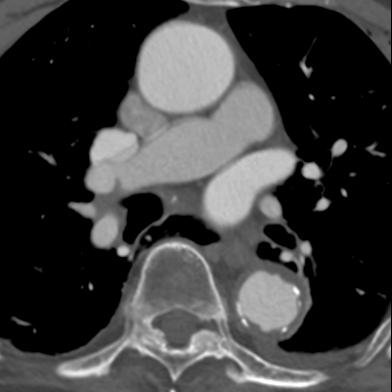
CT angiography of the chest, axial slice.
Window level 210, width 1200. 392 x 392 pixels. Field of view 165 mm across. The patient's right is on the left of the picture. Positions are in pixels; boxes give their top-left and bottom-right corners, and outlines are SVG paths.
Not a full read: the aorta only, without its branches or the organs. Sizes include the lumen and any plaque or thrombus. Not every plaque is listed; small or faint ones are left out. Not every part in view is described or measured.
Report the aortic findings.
Ascending aorta x1=138 y1=22 x2=234 y2=111: mildly dilated, 41 x 38 mm.
Descending thoracic aorta x1=232 y1=262 x2=305 y2=337: mildly dilated, diameter about 31 mm. Lumen: (x=266, y=300), about 420 HU. Non-calcified plaque or thrombus: (x=255, y=328), on the posterior side; (x=277, y=269), along the anterior wall; (x=294, y=323), on the left posterior side. Calcified plaque: (x=244, y=321), on the right posterior side; (x=284, y=329), on the left posterior side; (x=296, y=291), on the left side.